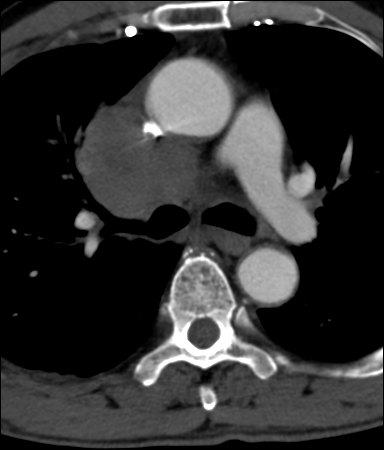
Axial CT angiogram image of the chest.
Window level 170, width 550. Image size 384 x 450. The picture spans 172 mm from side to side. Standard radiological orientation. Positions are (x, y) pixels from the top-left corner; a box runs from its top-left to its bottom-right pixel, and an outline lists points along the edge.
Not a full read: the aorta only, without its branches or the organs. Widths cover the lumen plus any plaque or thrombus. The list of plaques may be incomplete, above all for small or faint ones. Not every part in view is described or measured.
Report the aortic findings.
Ascending aorta: outline (184, 59) (201, 60) (212, 66) (222, 76) (230, 92) (228, 118) (224, 125) (212, 134) (195, 135) (164, 131) (150, 119) (147, 95) (153, 78) (166, 65)
- finding: borderline in width, below aneurysm size; no dissection or stenosis
- size: measuring 38 by 34 mm
Descending aorta: outline (264, 246) (286, 251) (294, 259) (299, 272) (296, 290) (279, 305) (258, 305) (252, 302) (240, 287) (240, 264) (252, 251)
- finding: no aneurysm, dissection or stenosis
- size: 27 x 27 mm